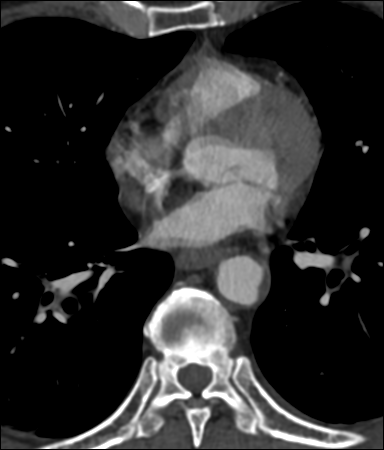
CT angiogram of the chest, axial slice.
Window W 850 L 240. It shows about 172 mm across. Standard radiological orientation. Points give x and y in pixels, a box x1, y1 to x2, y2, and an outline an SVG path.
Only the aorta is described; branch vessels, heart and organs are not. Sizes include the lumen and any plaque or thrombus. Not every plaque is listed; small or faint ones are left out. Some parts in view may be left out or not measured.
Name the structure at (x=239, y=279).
Patent lumen of the descending thoracic aorta.
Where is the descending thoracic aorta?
x1=218 y1=257 x2=269 y2=305.
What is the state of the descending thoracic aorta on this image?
Single lumen, without aneurysm or stenosis.
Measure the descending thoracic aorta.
Diameter about 23 mm.
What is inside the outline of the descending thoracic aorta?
Patent lumen: near 340 HU. Non-calcified plaque or thrombus: outline M264 272L269 275V287L266 294L258 299V287Z, on the left side.